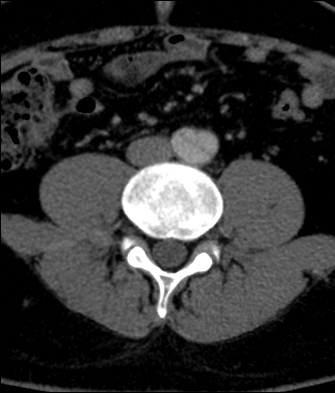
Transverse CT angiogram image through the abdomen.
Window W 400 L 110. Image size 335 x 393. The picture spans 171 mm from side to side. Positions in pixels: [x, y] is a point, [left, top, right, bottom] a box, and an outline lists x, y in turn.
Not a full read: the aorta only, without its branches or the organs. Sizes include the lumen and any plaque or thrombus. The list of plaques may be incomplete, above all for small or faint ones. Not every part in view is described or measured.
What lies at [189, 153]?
False lumen of the abdominal aorta.
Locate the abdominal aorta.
[172, 130, 215, 163].
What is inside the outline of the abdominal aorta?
True lumen: [207, 142], along the left anterior wall. False lumen: [189, 153], along the right posterior wall, near 140 HU.
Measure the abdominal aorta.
23 x 17 mm.
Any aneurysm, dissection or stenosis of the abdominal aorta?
Dissected, with a true and a false lumen.